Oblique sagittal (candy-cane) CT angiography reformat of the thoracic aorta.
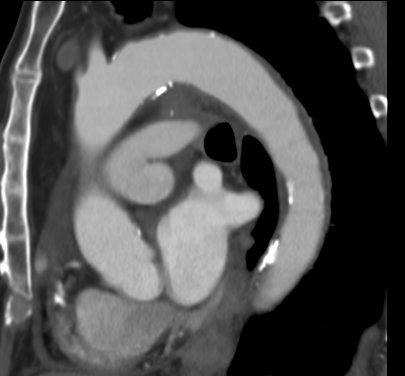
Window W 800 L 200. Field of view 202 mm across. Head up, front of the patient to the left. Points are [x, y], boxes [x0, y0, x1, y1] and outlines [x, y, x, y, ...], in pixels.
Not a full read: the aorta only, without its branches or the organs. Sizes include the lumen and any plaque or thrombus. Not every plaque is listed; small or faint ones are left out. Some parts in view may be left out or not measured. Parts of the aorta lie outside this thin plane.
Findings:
Ascending aorta outline [90, 190, 97, 192, 99, 190, 125, 213, 131, 224, 144, 236, 140, 239, 151, 250, 150, 261, 88, 261, 84, 251, 86, 234, 81, 228, 80, 205, 81, 198]: no aneurysm, dissection or stenosis, cut off-center by this plane.
Aorta from the ascending part to the descending thoracic part outline [171, 28, 213, 30, 261, 58, 303, 108, 323, 151, 327, 231, 299, 279, 266, 304, 249, 303, 245, 295, 277, 232, 280, 183, 274, 158, 232, 106, 194, 84, 173, 84, 95, 152, 73, 139, 74, 93, 90, 65, 130, 41]: no aneurysm, dissection or stenosis, up to about 33 mm wide on this picture. Non-calcified wall material: [255, 296]; [284, 208]; [311, 139]. Calcified plaque: [160, 91]; [170, 83]; [212, 35]; [263, 265]; [268, 259]; [290, 200].
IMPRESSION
No aneurysm, dissection or stenosis here. Atherosclerosis, with calcified plaque and non-calcified plaque or thrombus.